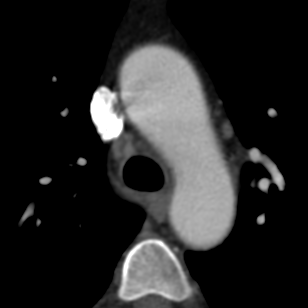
Transverse CT angiogram image through the upper chest.
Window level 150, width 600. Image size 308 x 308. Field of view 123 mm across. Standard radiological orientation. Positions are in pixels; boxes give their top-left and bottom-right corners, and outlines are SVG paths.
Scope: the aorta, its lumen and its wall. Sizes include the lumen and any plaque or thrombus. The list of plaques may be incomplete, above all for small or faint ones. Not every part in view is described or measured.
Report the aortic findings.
Aortic arch outline M144 48H165L179 55L196 77L206 109L207 124L233 192L229 225L216 242L192 244L175 228L170 215L177 186L175 166L128 116V104L121 97L123 67L131 55Z: single lumen, without aneurysm or stenosis, seen along its length, about 29 mm in width.